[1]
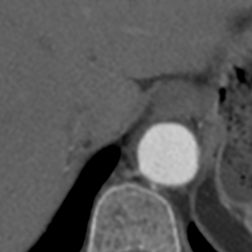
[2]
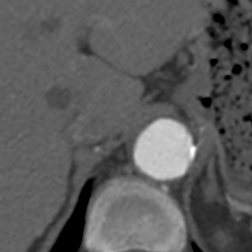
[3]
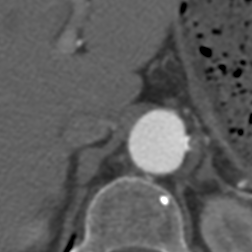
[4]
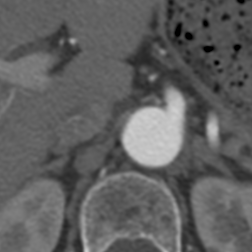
Axial CT angiogram series of the aorta from top to bottom.
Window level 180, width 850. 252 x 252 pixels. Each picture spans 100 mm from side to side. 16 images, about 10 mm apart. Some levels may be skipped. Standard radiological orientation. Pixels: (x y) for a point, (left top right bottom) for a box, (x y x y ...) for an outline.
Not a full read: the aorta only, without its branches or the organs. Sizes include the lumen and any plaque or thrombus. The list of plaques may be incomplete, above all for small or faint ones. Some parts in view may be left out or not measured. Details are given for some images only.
Image 1. Aorta (131 124 196 182): no aneurysm, dissection or stenosis, measuring 28 by 23 mm. Non-calcified plaque or thrombus: (135 143), along the right wall.
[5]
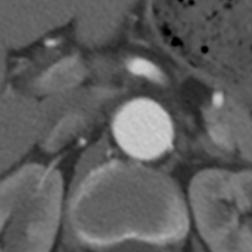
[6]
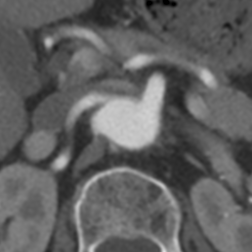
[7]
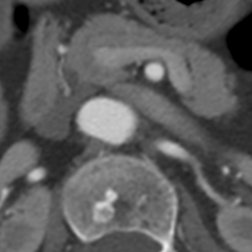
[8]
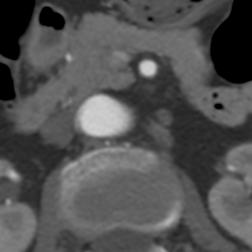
Image 5. Abdominal aorta (114 99 172 159): no aneurysm, dissection or stenosis, 24 x 22 mm.
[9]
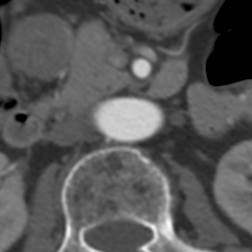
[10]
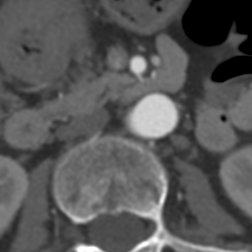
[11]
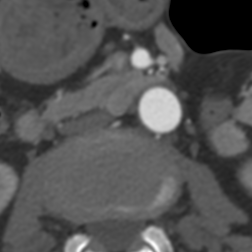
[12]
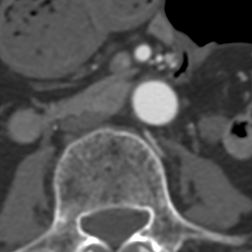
Image 9. Abdominal aorta (97 99 160 140): no aneurysm, dissection or stenosis, short axis about 17 mm (oblique cut).
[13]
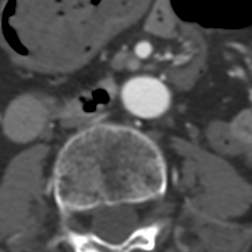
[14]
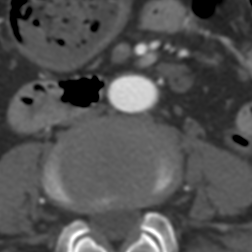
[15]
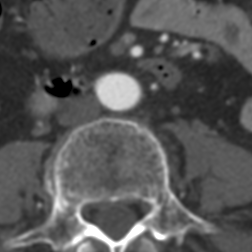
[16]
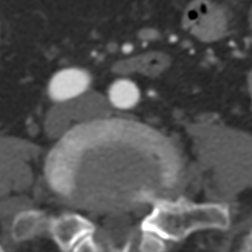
Image 14. Abdominal aorta (109 77 155 110): not aneurysmal, dissected or narrowed, short axis about 14 mm (oblique cut).
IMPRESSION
No aneurysm, dissection or stenosis on these images. Atherosclerosis, with calcified plaque and non-calcified plaque or thrombus.